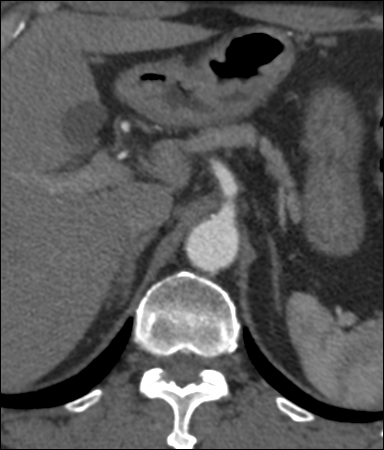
Transverse CT angiogram image through the aorta.
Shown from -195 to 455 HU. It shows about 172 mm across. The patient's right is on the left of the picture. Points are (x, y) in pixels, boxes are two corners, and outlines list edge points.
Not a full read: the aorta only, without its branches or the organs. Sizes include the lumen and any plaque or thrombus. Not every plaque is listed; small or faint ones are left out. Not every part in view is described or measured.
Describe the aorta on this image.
Aorta: (188, 212)-(237, 270)
- finding: single lumen, without aneurysm or stenosis
- size: about 21 mm wide, cut at a slant
- patent lumen: about 270 HU